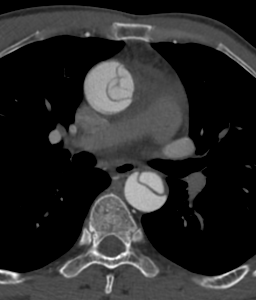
Axial CT angiogram image of the chest.
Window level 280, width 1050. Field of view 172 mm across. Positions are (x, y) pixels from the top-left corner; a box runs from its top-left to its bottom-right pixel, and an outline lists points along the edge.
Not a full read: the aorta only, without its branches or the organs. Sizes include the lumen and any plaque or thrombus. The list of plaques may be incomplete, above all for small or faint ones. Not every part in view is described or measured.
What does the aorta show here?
Ascending aorta outline (104, 62) (117, 62) (120, 64) (129, 73) (133, 83) (131, 101) (123, 109) (111, 113) (104, 113) (96, 110) (88, 101) (85, 93) (85, 81) (88, 74): dissected, with a true and a false lumen, about 34 mm across. True lumen: (124, 90), on the left side. False lumen: (97, 83), along the right wall, near 420 HU.
Descending aorta outline (142, 172) (155, 173) (167, 187) (163, 203) (159, 207) (149, 211) (135, 209) (126, 199) (124, 193) (125, 183) (128, 177) (133, 173): dissection, with two lumens, about 28 mm across. True lumen: (152, 180), on the left anterior side, about 500 HU. False lumen: outline (133, 173) (138, 174) (137, 177) (139, 180) (137, 181) (140, 184) (144, 185) (158, 196) (165, 196) (165, 200) (159, 207) (153, 210) (144, 211) (134, 207) (126, 199) (124, 193) (125, 183) (128, 177), on the right posterior side, near 500 HU.
The ascending aorta is involved: Stanford type A.